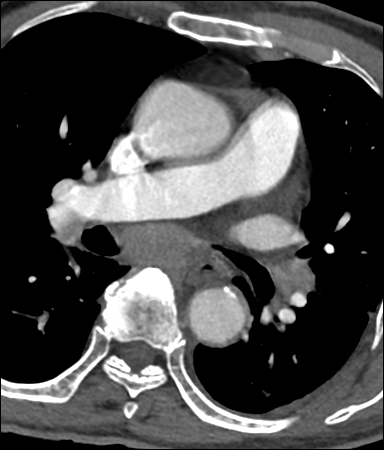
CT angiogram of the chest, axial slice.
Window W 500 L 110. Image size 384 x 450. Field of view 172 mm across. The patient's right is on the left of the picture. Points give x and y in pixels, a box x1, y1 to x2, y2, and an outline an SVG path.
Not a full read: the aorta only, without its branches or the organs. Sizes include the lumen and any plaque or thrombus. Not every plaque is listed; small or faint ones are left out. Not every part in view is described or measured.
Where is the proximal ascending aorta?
x1=132 y1=81 x2=230 y2=161.
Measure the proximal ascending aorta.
Short axis about 35 mm (oblique cut).
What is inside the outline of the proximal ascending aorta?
Lumen: near 220 HU.
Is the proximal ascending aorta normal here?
Borderline in width, below aneurysm size; no dissection or stenosis.
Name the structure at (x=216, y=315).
Lumen of the descending aorta.
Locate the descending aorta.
x1=189 y1=282 x2=246 y2=342.
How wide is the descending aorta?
Diameter about 27 mm.
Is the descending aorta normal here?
No aneurysm, dissection or stenosis.
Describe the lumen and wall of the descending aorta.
Lumen: near 210 HU. Non-calcified plaque or thrombus: outline M212 282H224L235 287L242 294V298L224 287L206 288V285Z, along the anterior wall, near 60 HU.